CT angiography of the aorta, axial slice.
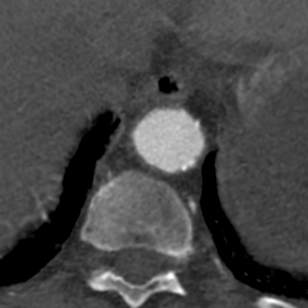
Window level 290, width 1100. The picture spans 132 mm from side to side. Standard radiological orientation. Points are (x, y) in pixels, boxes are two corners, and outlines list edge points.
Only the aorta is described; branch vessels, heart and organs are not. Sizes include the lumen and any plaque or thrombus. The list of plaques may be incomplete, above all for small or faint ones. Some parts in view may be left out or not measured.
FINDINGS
Aorta outline (153, 109) (184, 109) (199, 123) (204, 147) (191, 167) (165, 172) (149, 164) (136, 151) (133, 129): wider than usual, about 29 mm across. Calcified plaque: (184, 167), along the left posterior wall.
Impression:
Mild dilatation of the aorta. Aortic wall calcification.